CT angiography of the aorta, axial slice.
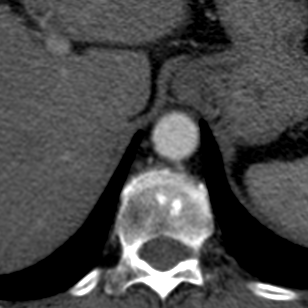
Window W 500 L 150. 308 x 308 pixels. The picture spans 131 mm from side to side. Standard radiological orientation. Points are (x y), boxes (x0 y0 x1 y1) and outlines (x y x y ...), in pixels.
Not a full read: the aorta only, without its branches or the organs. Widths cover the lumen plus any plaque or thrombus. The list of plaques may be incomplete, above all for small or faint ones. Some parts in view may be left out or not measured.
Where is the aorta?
(153 114 196 160).
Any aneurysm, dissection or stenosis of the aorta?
Not aneurysmal, dissected or narrowed.
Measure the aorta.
Measuring 20 by 19 mm.
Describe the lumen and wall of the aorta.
Contrast-filled lumen: about 230 HU.